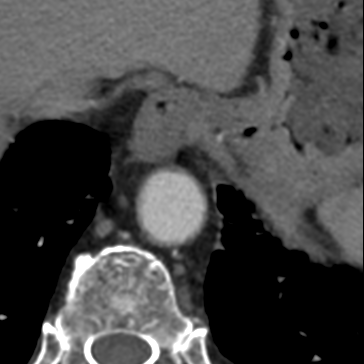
CT angiography of the aorta, axial slice.
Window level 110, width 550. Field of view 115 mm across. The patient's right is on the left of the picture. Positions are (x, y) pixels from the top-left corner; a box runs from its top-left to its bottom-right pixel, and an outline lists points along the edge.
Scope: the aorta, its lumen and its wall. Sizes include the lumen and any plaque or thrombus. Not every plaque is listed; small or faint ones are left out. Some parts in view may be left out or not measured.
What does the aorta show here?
[{"segment": "aorta", "location": "(126, 163)-(214, 251)", "finding": "single lumen, without aneurysm or stenosis", "size": "28 x 28 mm", "patent lumen": "outline (161, 173) (184, 175) (202, 199) (200, 220) (182, 240) (163, 240) (152, 234) (143, 222) (145, 189), about 210 HU", "non-calcified wall material": "(134, 208), nearly circumferential, about -10 HU"}]